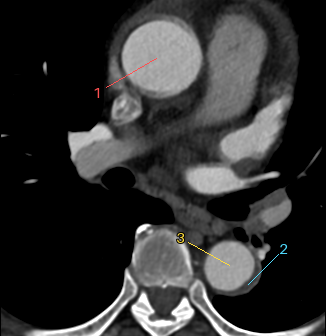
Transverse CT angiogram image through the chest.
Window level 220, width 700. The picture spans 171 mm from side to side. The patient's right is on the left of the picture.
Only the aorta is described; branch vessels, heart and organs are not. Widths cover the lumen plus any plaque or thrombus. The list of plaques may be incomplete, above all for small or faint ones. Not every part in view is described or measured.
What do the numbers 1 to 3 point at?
1. Lumen of the ascending aorta.
2. Non-calcified wall material in the descending aorta.
3. Lumen of the descending aorta.
Mild dilatation of the ascending aorta. Non-calcified plaque or thrombus.